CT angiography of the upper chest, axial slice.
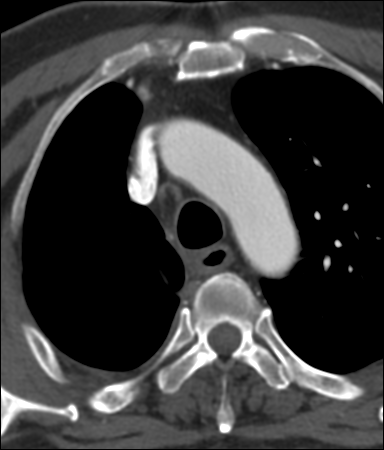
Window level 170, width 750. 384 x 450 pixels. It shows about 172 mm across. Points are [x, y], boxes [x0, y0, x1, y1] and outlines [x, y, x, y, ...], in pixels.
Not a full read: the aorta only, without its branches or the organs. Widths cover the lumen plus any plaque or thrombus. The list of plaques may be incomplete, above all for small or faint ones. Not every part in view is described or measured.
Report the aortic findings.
[{"segment": "aortic arch", "location": "outline [177, 122, 204, 126, 233, 141, 270, 177, 284, 204, 293, 230, 294, 251, 290, 261, 282, 269, 273, 272, 262, 270, 240, 243, 230, 215, 213, 198, 167, 166, 162, 156, 161, 135, 169, 125]", "finding": "no aneurysm, dissection or stenosis", "size": "seen along its length, about 26 mm in width"}]